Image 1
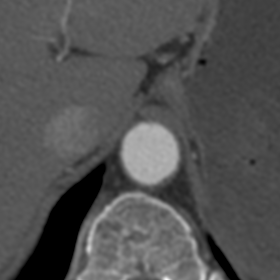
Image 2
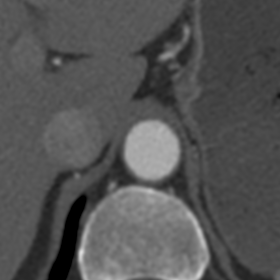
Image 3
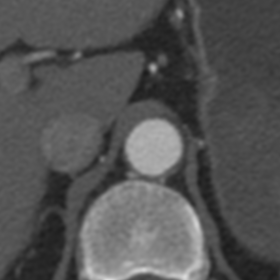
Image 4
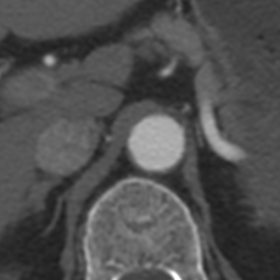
CT angiogram of the aorta, axial stack going downward.
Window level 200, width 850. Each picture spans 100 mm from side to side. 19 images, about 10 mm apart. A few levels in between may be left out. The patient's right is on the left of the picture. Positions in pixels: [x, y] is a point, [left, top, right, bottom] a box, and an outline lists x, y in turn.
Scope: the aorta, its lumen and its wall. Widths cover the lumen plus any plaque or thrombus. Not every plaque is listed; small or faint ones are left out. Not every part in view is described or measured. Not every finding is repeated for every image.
Image 4. Aorta outline [150, 115, 171, 118, 183, 130, 181, 157, 164, 170, 147, 170, 139, 166, 130, 151, 132, 128]: single lumen, without aneurysm or stenosis, 20 x 19 mm.
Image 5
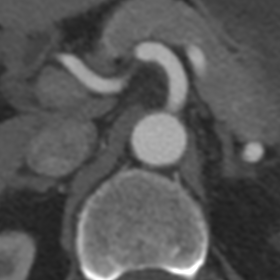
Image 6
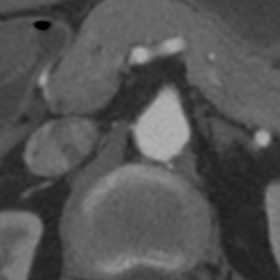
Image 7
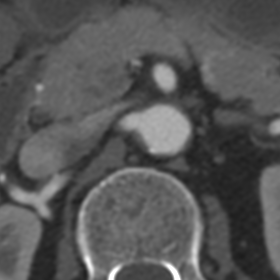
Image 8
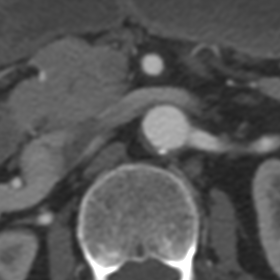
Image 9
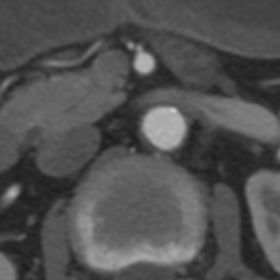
Image 6. Abdominal aorta outline [151, 105, 177, 105, 189, 127, 189, 137, 181, 147, 181, 153, 167, 161, 147, 157, 133, 132, 133, 125]: no aneurysm, dissection or stenosis, diameter about 20 mm.
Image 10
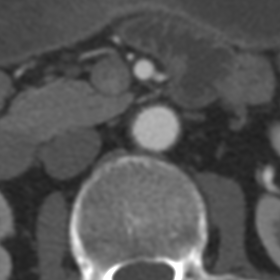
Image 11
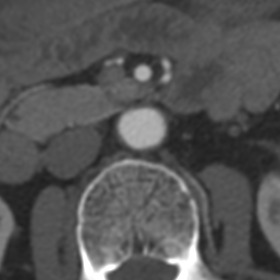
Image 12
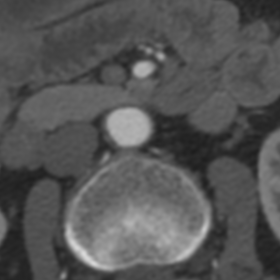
Image 11. Abdominal aorta outline [136, 109, 155, 109, 161, 115, 164, 134, 156, 144, 132, 147, 118, 132, 120, 117]: single lumen, without aneurysm or stenosis, 17 x 14 mm.
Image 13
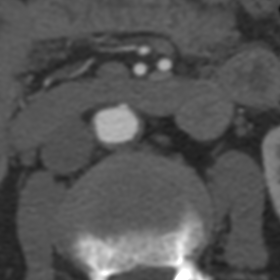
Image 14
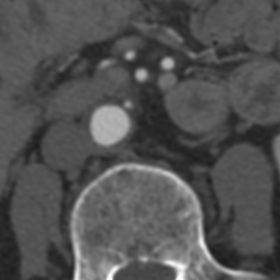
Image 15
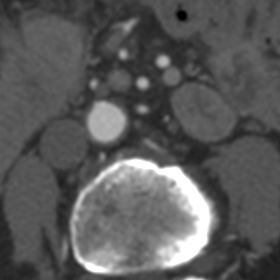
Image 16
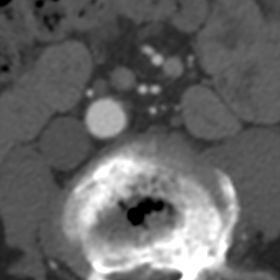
Image 14. Abdominal aorta outline [100, 105, 115, 105, 129, 119, 127, 132, 113, 144, 98, 144, 85, 132, 87, 113]: not aneurysmal, dissected or narrowed, diameter about 15 mm.
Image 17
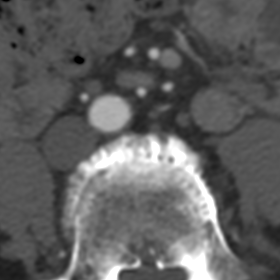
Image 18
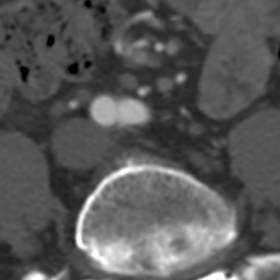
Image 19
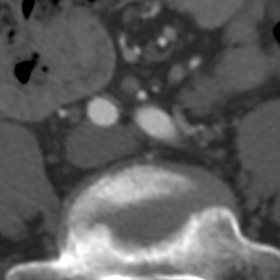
Image 18. Abdominal aorta outline [100, 96, 108, 96, 116, 102, 136, 100, 146, 108, 146, 118, 142, 123, 100, 125, 92, 117, 92, 102]: not aneurysmal, dissected or narrowed, at or near the bifurcation, short axis about 10 mm.
IMPRESSION
No aneurysm, dissection or stenosis on these images.